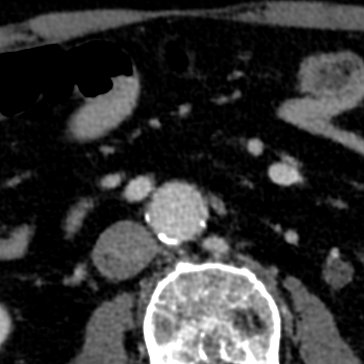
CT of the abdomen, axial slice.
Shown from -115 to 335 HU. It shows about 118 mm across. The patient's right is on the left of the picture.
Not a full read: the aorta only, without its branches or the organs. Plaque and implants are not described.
In view: abdominal aorta.
IMPRESSION
Venous phase. Attenuation in the aorta is near 190 HU. No significant aortic disease.